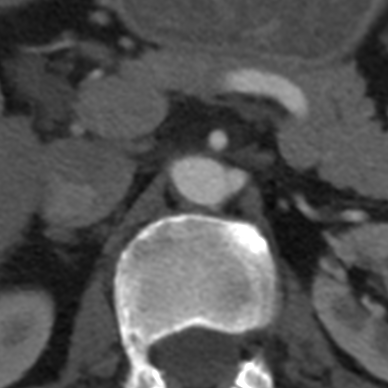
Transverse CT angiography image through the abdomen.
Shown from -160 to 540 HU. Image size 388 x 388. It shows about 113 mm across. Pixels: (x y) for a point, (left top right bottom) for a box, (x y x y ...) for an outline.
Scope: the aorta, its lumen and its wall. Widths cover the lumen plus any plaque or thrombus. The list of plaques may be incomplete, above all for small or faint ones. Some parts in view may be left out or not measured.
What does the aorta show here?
[{"segment": "abdominal aorta", "location": "(178 160 234 202)", "finding": "single lumen, without aneurysm or stenosis", "size": "about 12 mm wide, cut at a slant"}]